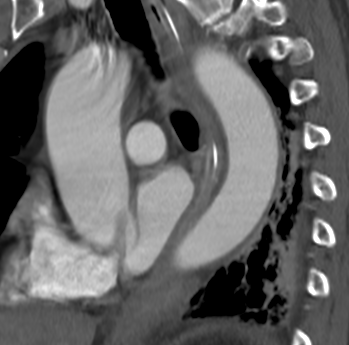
Oblique sagittal (candy-cane) CT angiography reformat of the thoracic aorta.
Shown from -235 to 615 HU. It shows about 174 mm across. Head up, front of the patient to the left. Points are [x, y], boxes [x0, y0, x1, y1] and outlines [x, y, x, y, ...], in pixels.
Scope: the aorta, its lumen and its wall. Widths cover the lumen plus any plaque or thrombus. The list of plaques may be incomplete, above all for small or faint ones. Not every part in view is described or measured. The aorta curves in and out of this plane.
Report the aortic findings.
Ascending aorta [46, 45, 131, 226]: borderline in width, below aneurysm size; no dissection or stenosis, up to about 36 mm wide on this picture.
Descending aorta outline [209, 48, 229, 57, 251, 78, 265, 98, 276, 133, 275, 180, 270, 197, 258, 221, 241, 241, 210, 261, 186, 268, 176, 264, 177, 249, 215, 201, 225, 184, 229, 171, 228, 138, 225, 128, 212, 100, 200, 86, 195, 70, 196, 56, 201, 50, 203, 52]: single lumen, without aneurysm or stenosis, up to about 24 mm wide on this picture.